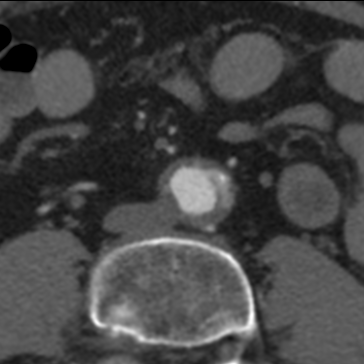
Axial CT angiography image of the abdomen.
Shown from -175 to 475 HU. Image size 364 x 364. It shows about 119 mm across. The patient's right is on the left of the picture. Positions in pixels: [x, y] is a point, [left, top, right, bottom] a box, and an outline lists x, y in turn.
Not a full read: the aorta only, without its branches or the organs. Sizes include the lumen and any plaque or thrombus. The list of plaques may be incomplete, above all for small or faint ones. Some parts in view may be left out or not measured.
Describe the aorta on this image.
Abdominal aorta [164, 157, 231, 221]: not aneurysmal, dissected or narrowed, about 22 mm across. Contrast-filled lumen: outline [181, 167, 218, 171, 225, 180, 223, 187, 216, 187, 216, 201, 208, 211, 189, 213, 178, 204, 170, 188, 170, 178], about 290 HU. Non-calcified wall material: [170, 198], on the right side; outline [185, 157, 208, 157, 221, 169, 181, 166, 167, 177, 166, 172], on the anterior side; outline [227, 182, 231, 184, 229, 206, 216, 219, 190, 219, 191, 214, 212, 210, 217, 201, 215, 192, 217, 189, 224, 192], along the left posterior wall.